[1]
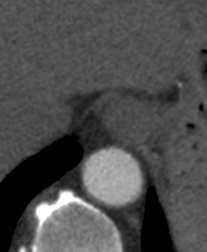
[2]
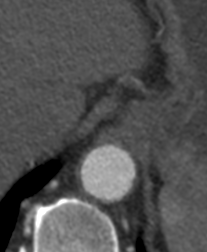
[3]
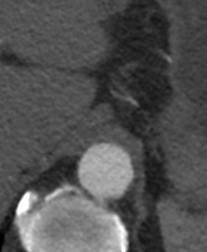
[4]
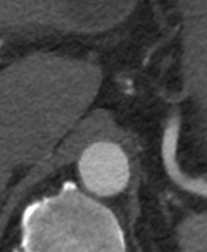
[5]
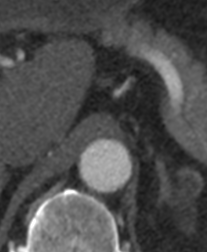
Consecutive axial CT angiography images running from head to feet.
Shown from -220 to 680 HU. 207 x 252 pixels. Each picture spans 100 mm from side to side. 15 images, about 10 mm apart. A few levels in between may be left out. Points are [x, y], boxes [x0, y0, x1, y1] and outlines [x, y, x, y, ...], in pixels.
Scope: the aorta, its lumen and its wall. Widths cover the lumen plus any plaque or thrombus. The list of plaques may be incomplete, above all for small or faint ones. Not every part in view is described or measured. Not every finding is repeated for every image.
Image 2. Aorta [81, 145, 134, 199]: not aneurysmal, dissected or narrowed, 27 x 26 mm.
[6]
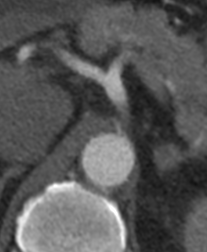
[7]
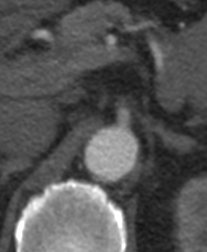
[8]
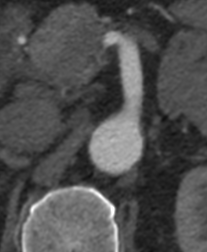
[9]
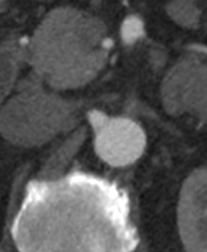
Image 9. Abdominal aorta [95, 118, 145, 166]: no aneurysm, dissection or stenosis, diameter about 24 mm.
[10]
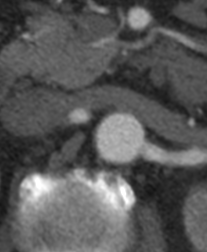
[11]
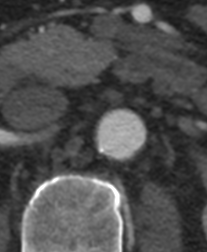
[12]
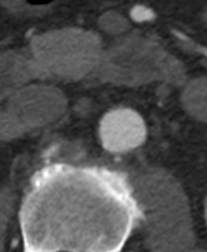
Image 11. Abdominal aorta [98, 110, 145, 159]: single lumen, without aneurysm or stenosis, measuring 24 by 23 mm. Wall calcification: [101, 149], on the right posterior side.
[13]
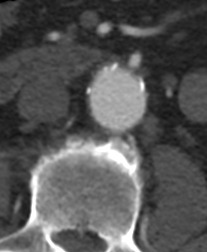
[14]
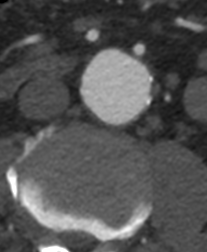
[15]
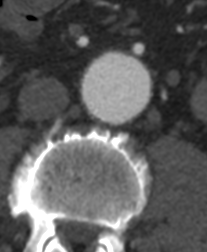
Image 13. Abdominal aorta [87, 62, 145, 130]: aneurysm, measuring 32 by 28 mm. Wall calcification: [89, 90], along the right wall; [114, 66], on the anterior side; [142, 85], on the left anterior side.
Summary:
Aneurysm of the abdominal aorta, seen from images 13 to 15, widest on image 14 (short axis about 33 mm). Mild dilatation of the aorta, seen on image 6. Calcified plaque.